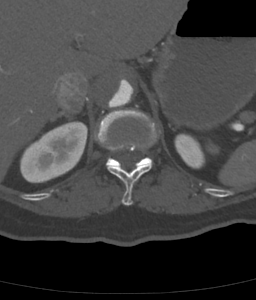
Transverse CT angiogram image through the aorta.
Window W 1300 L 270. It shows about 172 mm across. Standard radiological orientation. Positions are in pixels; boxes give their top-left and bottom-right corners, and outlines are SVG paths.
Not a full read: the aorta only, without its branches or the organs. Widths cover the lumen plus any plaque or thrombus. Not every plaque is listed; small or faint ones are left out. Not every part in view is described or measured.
Findings:
Aorta x1=93 y1=70 x2=136 y2=106: dissected, with a true and a false lumen, measuring 30 by 24 mm. True lumen: (x=121, y=97), on the left posterior side. False lumen: (x=105, y=86), along the right anterior wall, about 70 HU.
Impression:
Dissection of the aorta.